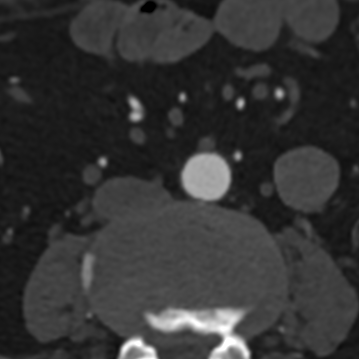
Transverse CT angiography image through the abdomen.
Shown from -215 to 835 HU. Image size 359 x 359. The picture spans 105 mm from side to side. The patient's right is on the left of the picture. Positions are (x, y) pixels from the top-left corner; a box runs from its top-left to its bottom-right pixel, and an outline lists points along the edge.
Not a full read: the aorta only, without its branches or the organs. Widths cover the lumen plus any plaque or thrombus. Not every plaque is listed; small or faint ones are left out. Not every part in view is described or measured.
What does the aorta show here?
Abdominal aorta: (180, 152)-(230, 202)
- finding: normal
- size: 15 x 15 mm